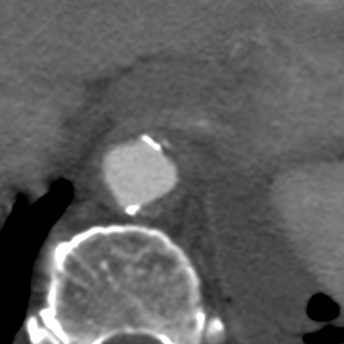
Transverse CT angiography image through the aorta.
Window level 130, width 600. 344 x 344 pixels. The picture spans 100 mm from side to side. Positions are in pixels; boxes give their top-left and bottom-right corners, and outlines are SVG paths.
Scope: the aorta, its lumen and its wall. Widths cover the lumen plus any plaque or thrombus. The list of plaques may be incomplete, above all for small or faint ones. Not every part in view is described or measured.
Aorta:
Aorta outline M138 125H157L180 136L197 165V183L190 199L180 211L157 223H139L115 211L99 183V164L110 142Z: non-enhancing thickening of the wall that narrows the lumen, 29 x 29 mm. Contrast-filled lumen: outline M137 142L147 145L174 167V183L150 200L124 206L106 179L108 157L113 150Z, taking 40% of the vessel's area, about 240 HU. Wall thickening: (x=108, y=192), along the right wall; (x=180, y=193), along the left wall. Wall calcification: (x=131, y=210), along the right posterior wall; (x=147, y=139), on the anterior side.
Conclusion:
Non-enhancing wall thickening of the aorta. Calcified plaque.